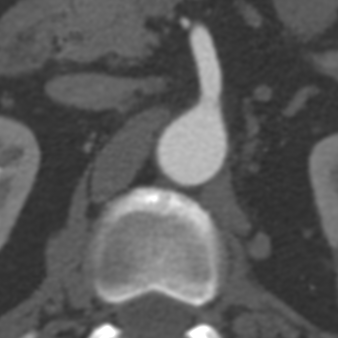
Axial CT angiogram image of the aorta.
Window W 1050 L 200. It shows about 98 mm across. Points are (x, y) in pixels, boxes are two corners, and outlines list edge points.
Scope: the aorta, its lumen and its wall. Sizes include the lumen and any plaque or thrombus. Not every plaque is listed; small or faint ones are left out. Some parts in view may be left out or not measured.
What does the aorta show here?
[{"segment": "aorta", "location": "(159, 117)-(225, 182)", "finding": "no aneurysm, dissection or stenosis", "size": "about 20 mm across"}]